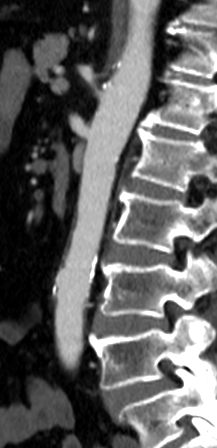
CT angiogram of the abdomen, sagittal view.
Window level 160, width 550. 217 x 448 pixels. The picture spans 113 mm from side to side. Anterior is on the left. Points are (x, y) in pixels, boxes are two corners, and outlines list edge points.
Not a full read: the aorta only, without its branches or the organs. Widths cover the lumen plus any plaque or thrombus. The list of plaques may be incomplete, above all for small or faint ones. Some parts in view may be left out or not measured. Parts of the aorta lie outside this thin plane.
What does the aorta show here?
Aorta from the descending thoracic part to the abdominal part outline (131, 0) (157, 0) (150, 13) (149, 77) (114, 163) (81, 316) (81, 348) (74, 363) (66, 363) (52, 290) (61, 282) (62, 252) (79, 207) (88, 131) (104, 83) (118, 72) (115, 64) (126, 50): not aneurysmal, dissected or narrowed, greatest width here about 20 mm. Non-calcified wall material: (55, 300); (69, 240). Wall calcification: (54, 289); (92, 274); (104, 86).